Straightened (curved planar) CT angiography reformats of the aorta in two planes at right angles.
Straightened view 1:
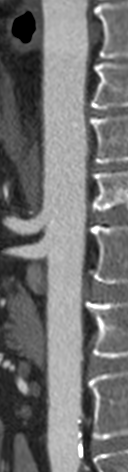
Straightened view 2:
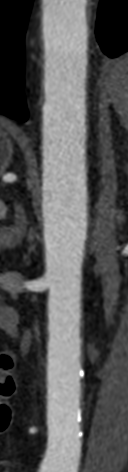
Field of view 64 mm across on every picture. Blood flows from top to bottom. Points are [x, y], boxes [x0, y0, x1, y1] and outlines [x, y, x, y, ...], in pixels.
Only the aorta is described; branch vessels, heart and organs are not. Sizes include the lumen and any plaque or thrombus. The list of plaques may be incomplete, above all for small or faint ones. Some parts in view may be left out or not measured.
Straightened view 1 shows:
Aorta from the descending thoracic part to the abdominal part [43, 0, 87, 471]: single lumen, without aneurysm or stenosis, up to about 21 mm wide on this picture. Calcified plaque: [78, 421]; [80, 448].
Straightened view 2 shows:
Aorta from the descending thoracic part to the abdominal part [40, 0, 86, 471]: not aneurysmal, dissected or narrowed, greatest width here about 21 mm. Calcified plaque: [79, 418]; [80, 434]; [81, 373].
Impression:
No aneurysm, dissection or stenosis here. Atherosclerosis, with aortic wall calcification.